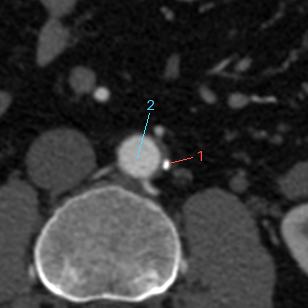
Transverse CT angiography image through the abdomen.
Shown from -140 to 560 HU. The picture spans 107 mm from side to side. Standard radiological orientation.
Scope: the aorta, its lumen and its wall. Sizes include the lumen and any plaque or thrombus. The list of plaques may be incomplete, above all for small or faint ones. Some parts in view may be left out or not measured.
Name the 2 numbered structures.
1. Calcified plaque in the abdominal aorta.
2. Contrast-filled lumen of the abdominal aorta.
No aneurysm, dissection or stenosis here. Atherosclerosis, with calcified plaque.